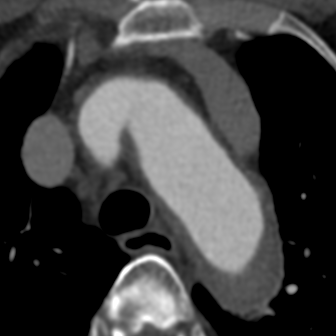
Transverse CT angiography image through the upper chest.
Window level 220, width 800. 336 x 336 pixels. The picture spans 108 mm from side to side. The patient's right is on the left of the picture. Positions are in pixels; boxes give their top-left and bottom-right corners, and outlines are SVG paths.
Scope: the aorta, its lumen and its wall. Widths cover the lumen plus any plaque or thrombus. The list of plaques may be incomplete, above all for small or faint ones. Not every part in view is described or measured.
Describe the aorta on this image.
Aortic arch: outline M116 77L165 84L204 123L231 161L254 171L263 180L277 213L282 254V274L271 300L263 308L247 312L224 302L195 277L178 243L153 210L151 184L140 165L136 144L129 139H112L80 118L86 99L101 84Z
- finding: single lumen, without aneurysm or stenosis
- size: seen along its length, about 33 mm in width
- contrast-filled lumen: (x=200, y=183)
- non-calcified plaque or thrombus: outline M241 167L254 171L265 184L277 213L282 254V274L271 300L256 312L224 302L195 277L178 243L161 222L157 207V199L161 198L212 265L223 272L239 274L255 254L264 230L258 193L240 171Z